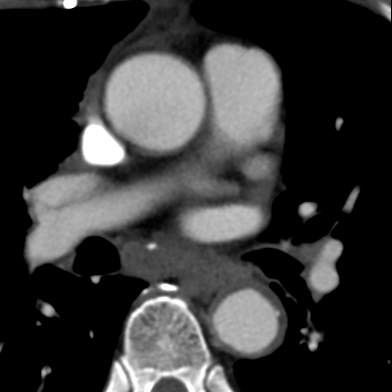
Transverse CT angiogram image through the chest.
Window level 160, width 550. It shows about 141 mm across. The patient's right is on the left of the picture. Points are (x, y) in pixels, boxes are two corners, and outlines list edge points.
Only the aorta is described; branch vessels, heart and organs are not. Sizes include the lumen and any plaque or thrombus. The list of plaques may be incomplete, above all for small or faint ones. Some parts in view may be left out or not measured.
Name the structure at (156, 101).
Patent lumen of the proximal ascending aorta.
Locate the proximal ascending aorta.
Outline (139, 55) (169, 55) (188, 66) (203, 87) (205, 106) (201, 121) (192, 136) (177, 147) (145, 147) (124, 136) (107, 117) (106, 89) (113, 72).
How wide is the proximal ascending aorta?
About 35 mm across.
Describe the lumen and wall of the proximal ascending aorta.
Patent lumen: about 260 HU.
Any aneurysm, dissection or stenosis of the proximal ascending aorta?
Slightly wide (borderline), with no dissection or stenosis.
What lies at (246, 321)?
Patent lumen of the descending aorta.
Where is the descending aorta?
Outline (244, 282) (270, 288) (281, 299) (287, 314) (281, 340) (270, 352) (255, 357) (229, 352) (217, 340) (212, 326) (217, 299) (228, 288).
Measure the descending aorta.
Diameter about 27 mm.
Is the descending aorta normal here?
Single lumen, without aneurysm or stenosis.
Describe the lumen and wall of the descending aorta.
Patent lumen: (246, 321), about 260 HU. Non-calcified plaque or thrombus: (273, 298), on the left anterior side.